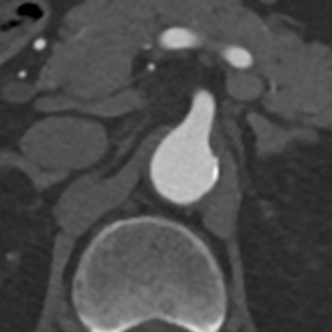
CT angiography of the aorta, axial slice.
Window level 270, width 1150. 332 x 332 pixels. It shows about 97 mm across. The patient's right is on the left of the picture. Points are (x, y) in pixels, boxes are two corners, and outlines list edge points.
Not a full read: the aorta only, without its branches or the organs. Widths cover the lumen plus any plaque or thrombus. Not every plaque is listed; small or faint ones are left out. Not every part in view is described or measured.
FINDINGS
Aorta outline (181, 125) (198, 125) (206, 133) (206, 144) (218, 161) (213, 191) (194, 203) (171, 200) (152, 179) (154, 154): not aneurysmal, dissected or narrowed, 23 x 19 mm. Calcified plaque: (215, 171), along the left posterior wall.
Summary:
No aneurysm, dissection or stenosis here. Atherosclerosis, with calcified plaque.